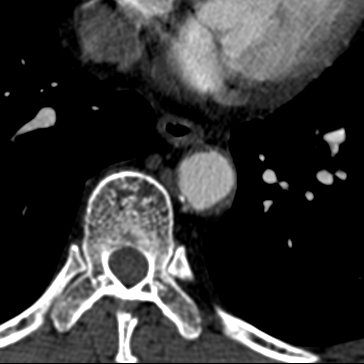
Transverse CT angiogram image through the chest.
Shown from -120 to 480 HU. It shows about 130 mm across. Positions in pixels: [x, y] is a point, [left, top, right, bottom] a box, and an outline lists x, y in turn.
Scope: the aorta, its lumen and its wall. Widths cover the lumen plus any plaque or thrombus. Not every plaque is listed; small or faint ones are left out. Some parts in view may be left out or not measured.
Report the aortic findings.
Descending thoracic aorta outline [197, 154, 216, 154, 231, 169, 229, 190, 203, 207, 195, 207, 176, 196, 176, 186, 180, 182, 178, 167]: not aneurysmal, dissected or narrowed, 21 x 18 mm.